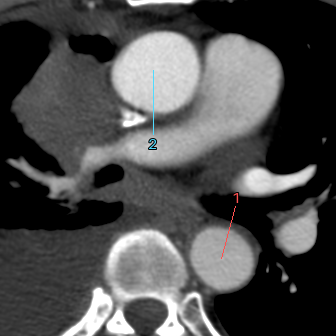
Axial CT angiography image of the chest.
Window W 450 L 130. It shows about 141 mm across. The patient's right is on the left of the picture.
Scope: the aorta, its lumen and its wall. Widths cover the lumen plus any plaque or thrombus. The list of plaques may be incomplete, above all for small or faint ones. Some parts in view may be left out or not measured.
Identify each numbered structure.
1. Patent lumen of the descending aorta.
2. Patent lumen of the ascending aorta.
No aneurysm, dissection or stenosis here.